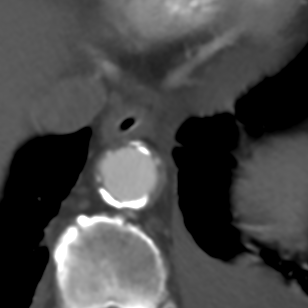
Transverse CT angiography image through the aorta.
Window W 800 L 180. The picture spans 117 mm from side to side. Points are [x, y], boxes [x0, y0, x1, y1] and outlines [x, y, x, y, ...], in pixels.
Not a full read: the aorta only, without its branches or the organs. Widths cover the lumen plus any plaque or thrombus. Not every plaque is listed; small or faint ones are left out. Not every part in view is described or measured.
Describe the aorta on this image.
Aorta [97, 141, 163, 210]: not aneurysmal, dissected or narrowed, measuring 27 by 26 mm. Lumen: outline [122, 148, 153, 160, 156, 180, 150, 190, 119, 198, 104, 185, 101, 164, 107, 156], near 300 HU. Non-calcified plaque or thrombus: [118, 145], on the anterior side; outline [156, 159, 163, 165, 163, 180, 157, 195, 151, 191, 157, 180], along the left wall. Calcified plaque: [135, 204], along the posterior wall; [143, 150], on the anterior side.